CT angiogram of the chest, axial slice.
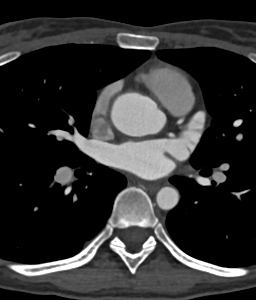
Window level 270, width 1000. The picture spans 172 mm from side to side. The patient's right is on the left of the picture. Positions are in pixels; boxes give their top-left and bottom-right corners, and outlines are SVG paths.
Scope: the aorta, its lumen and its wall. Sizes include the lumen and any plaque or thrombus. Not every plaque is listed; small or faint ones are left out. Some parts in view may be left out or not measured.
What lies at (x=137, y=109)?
Patent lumen of the ascending aorta.
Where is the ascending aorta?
(x=138, y=109).
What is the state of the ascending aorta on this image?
No dissection or stenosis seen.
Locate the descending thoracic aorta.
x1=158 y1=188 x2=176 y2=208.
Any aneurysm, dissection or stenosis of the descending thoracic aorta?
No aneurysm, dissection or stenosis.
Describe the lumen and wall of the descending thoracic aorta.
Patent lumen: about 460 HU.
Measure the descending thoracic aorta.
Diameter about 13 mm.